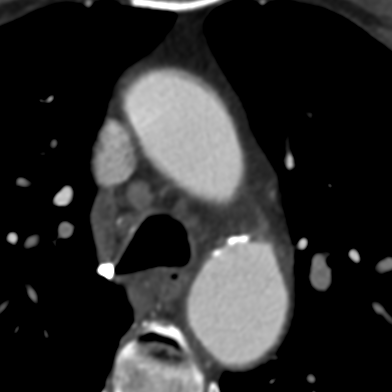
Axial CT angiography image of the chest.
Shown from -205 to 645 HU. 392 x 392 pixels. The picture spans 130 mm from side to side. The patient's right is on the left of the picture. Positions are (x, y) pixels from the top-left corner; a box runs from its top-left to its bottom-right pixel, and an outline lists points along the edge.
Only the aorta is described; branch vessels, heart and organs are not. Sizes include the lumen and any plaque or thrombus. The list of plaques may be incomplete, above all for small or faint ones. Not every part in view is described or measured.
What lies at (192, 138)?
Lumen of the ascending aorta.
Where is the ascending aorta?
(125, 70)-(241, 201).
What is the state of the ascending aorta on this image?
Single lumen, without aneurysm or stenosis.
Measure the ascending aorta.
Short axis about 30 mm (oblique cut).
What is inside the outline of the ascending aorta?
Lumen: near 410 HU.
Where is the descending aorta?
(187, 234)-(287, 365).
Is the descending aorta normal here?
Mildly dilated; no dissection or stenosis.
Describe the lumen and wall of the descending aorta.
Lumen: about 390 HU. Calcified plaque: (217, 253), on the right anterior side; (232, 240), on the anterior side.
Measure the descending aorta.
About 32 mm wide, cut at a slant.